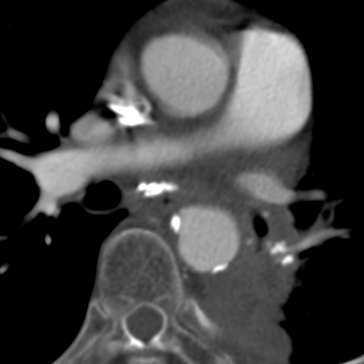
Axial CT angiography image of the chest.
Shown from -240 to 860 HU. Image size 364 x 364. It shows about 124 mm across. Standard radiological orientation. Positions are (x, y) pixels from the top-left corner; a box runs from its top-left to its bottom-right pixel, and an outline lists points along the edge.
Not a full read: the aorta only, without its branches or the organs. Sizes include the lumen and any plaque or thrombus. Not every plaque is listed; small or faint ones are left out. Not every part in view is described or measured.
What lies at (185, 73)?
Contrast-filled lumen of the ascending aorta.
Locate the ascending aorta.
(144, 36)-(226, 113).
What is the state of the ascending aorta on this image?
No aneurysm, dissection or stenosis.
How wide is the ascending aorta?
30 x 25 mm.
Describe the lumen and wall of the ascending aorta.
Contrast-filled lumen: near 440 HU.
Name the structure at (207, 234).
Contrast-filled lumen of the descending thoracic aorta.
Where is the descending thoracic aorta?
(170, 206)-(237, 270).
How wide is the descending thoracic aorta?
25 x 20 mm.
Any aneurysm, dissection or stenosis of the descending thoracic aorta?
Single lumen, without aneurysm or stenosis.
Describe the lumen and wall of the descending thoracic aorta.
Contrast-filled lumen: outline (190, 206) (218, 210) (233, 222) (237, 234) (233, 255) (219, 254) (216, 260) (210, 258) (207, 263) (200, 264) (201, 270) (193, 268) (181, 255) (180, 238) (187, 217) (185, 209). Wall calcification: (175, 221), along the right anterior wall; (219, 267), along the left posterior wall.